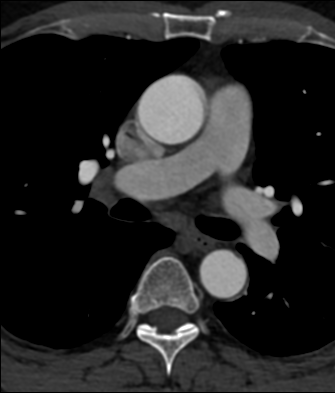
Transverse CT angiography image through the chest.
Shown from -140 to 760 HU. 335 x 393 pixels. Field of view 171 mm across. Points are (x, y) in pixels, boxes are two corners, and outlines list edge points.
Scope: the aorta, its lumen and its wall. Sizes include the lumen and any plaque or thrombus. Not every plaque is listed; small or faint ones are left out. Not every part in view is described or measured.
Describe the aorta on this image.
Ascending aorta: (136, 75)-(209, 147)
- finding: borderline calibre; not dissected or narrowed
- size: about 37 mm across
Descending thoracic aorta: (200, 250)-(245, 298)
- finding: not aneurysmal, dissected or narrowed
- size: measuring 25 by 24 mm